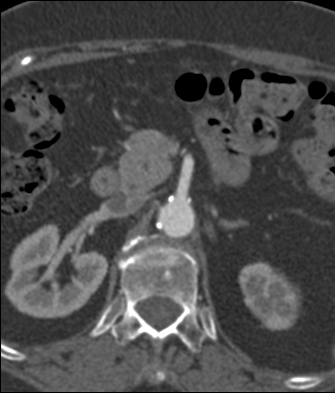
CT angiogram of the abdomen, axial slice.
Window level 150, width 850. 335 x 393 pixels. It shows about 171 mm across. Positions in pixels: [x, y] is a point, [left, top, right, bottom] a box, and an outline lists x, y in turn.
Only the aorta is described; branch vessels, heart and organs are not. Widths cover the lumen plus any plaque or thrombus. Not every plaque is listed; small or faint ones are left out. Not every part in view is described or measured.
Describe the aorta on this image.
Abdominal aorta [157, 195, 193, 236]: single lumen, without aneurysm or stenosis, 22 x 19 mm. Calcified plaque: [159, 225], along the right wall; [171, 198], along the anterior wall.